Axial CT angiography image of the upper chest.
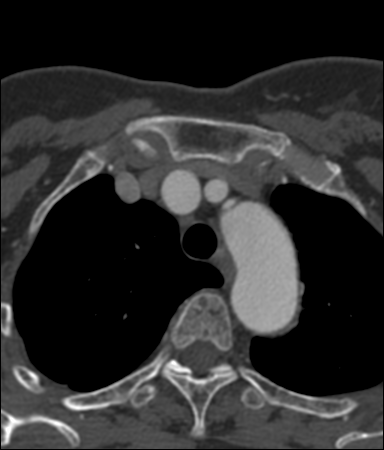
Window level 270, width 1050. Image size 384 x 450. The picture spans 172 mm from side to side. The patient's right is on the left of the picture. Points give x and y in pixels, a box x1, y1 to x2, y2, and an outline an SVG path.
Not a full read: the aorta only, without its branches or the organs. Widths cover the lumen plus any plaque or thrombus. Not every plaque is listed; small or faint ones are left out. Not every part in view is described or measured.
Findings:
Aortic arch outline M243 203L257 204L266 210L285 231L293 252L296 303L291 317L281 327L272 330H256L249 327L234 309L233 288L239 269L228 245L222 218L229 206Z: single lumen, without aneurysm or stenosis, cut lengthwise, about 28 mm wide. Contrast-filled lumen: near 390 HU.
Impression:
No aneurysm, dissection or stenosis here.